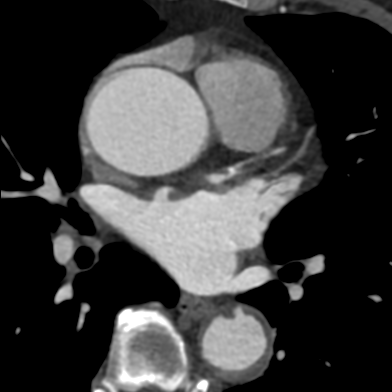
Transverse CT angiography image through the chest.
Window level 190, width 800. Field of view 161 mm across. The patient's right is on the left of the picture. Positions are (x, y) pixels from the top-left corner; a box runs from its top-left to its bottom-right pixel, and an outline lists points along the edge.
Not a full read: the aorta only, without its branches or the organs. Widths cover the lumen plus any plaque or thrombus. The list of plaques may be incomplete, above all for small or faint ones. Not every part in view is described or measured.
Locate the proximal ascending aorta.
Outline (131, 67) (157, 67) (172, 72) (185, 80) (202, 101) (208, 120) (208, 135) (203, 147) (184, 166) (162, 174) (132, 174) (109, 164) (95, 150) (85, 127) (90, 95) (103, 77).
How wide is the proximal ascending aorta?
Short axis about 44 mm (oblique cut).
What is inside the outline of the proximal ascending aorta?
Contrast-filled lumen: about 370 HU.
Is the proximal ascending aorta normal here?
Mildly dilated; no dissection or stenosis.
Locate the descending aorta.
Outline (227, 303) (254, 306) (269, 326) (272, 339) (269, 362) (259, 374) (249, 379) (219, 377) (203, 364) (199, 355) (199, 328) (203, 319) (213, 309).
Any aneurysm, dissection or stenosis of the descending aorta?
Wider than usual; no dissection or stenosis.
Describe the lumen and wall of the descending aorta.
Contrast-filled lumen: (234, 343), near 350 HU. Non-calcified plaque or thrombus: (227, 312), around most of the circumference.
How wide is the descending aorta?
Measuring 33 by 30 mm.